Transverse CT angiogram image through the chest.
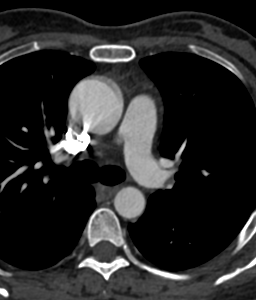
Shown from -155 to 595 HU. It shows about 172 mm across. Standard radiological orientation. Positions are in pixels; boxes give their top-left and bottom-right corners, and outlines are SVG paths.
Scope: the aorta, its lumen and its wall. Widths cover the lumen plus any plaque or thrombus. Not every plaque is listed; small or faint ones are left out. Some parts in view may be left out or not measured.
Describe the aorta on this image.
Ascending aorta: x1=69 y1=78 x2=122 y2=133
- finding: borderline in width, below aneurysm size; no dissection or stenosis
- size: about 36 mm across
Descending thoracic aorta: x1=114 y1=187 x2=144 y2=217
- finding: unremarkable
- size: measuring 21 by 20 mm
- patent lumen: about 320 HU